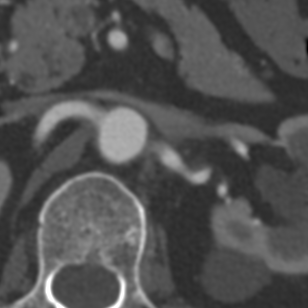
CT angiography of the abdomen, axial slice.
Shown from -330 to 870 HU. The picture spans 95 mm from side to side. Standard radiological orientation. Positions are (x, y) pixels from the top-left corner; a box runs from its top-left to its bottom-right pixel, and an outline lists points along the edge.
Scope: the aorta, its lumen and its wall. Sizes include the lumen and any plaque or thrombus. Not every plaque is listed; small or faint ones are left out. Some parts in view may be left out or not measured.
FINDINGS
Abdominal aorta (96, 106)-(147, 163): no aneurysm, dissection or stenosis, 18 x 16 mm.
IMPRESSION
No aneurysm, dissection or stenosis here.